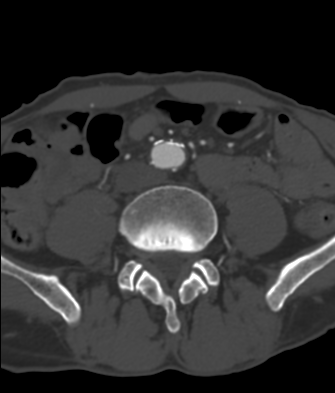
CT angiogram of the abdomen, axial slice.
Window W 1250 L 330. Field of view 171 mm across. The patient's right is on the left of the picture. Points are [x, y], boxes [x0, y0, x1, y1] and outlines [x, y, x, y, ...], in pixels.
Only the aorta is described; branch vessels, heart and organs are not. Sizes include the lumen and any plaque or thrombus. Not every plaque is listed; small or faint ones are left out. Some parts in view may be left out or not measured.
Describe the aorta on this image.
Abdominal aorta [151, 139, 188, 171]: not aneurysmal, dissected or narrowed, measuring 20 by 17 mm. Lumen: outline [159, 145, 164, 147, 170, 145, 185, 153, 184, 161, 176, 170, 155, 167, 151, 163, 151, 151], near 480 HU. Calcified plaque: [171, 143], on the anterior side.